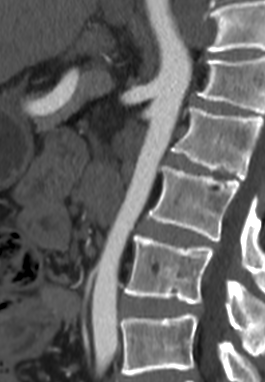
CT angiography of the abdomen, sagittal view.
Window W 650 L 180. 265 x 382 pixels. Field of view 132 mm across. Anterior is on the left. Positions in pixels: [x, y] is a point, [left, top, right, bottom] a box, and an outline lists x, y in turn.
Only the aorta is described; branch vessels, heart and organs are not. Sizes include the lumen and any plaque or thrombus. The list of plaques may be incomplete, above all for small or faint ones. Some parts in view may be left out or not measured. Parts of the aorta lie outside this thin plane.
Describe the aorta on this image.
Aorta from the descending thoracic part to the abdominal part outline [145, 0, 168, 0, 174, 29, 189, 56, 190, 80, 149, 194, 119, 257, 118, 349, 111, 360, 97, 360, 92, 325, 96, 266, 147, 134, 150, 122, 144, 111, 152, 102, 147, 97, 148, 84, 160, 70, 159, 44]: single lumen, without aneurysm or stenosis, up to about 17 mm wide on this picture.